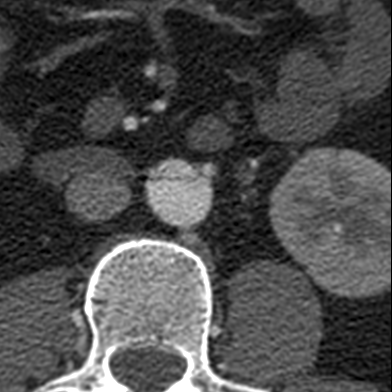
Transverse CT angiography image through the abdomen.
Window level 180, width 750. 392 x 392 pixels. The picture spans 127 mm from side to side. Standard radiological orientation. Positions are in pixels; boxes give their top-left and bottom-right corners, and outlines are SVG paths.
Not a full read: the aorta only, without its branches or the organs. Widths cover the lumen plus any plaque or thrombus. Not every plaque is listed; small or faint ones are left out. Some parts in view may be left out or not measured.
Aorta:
Abdominal aorta x1=146 y1=160 x2=211 y2=225: dissected, with a true and a false lumen, 22 x 20 mm. True lumen: outline M169 160L188 164L197 170V176L193 179L150 176Z, on the anterior side, about 250 HU. False lumen: (x=168, y=198), near 300 HU.
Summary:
Dissection of the abdominal aorta.